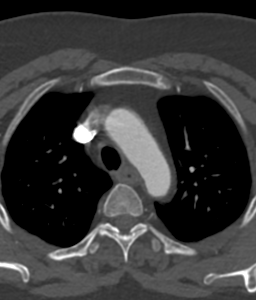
CT angiogram of the upper chest, axial slice.
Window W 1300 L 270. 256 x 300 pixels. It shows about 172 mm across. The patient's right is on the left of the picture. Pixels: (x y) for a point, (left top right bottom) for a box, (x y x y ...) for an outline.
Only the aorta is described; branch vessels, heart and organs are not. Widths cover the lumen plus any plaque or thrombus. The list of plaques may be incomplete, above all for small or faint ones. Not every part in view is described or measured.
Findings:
Aortic arch outline (118 108 133 112 142 121 165 159 170 173 170 182 164 195 154 196 148 192 145 181 137 168 108 135 104 125 104 118 112 110): not aneurysmal, dissected or narrowed, cut lengthwise, about 23 mm wide.
Impression:
No aneurysm, dissection or stenosis here.